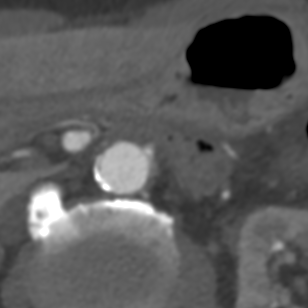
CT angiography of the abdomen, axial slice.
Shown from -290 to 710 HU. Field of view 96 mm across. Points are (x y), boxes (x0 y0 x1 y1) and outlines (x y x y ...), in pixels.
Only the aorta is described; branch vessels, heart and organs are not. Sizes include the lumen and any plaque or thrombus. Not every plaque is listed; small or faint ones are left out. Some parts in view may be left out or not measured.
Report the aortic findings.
Abdominal aorta: (95 142 150 193)
- finding: no aneurysm, dissection or stenosis
- size: measuring 18 by 16 mm
- patent lumen: near 430 HU
- wall calcification: (105 186), on the right posterior side